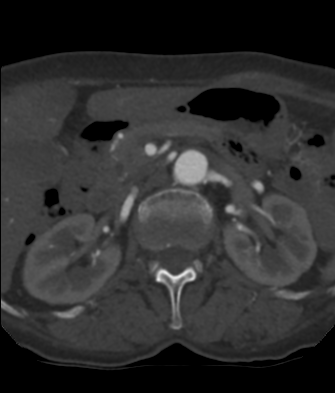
Transverse CT angiogram image through the abdomen.
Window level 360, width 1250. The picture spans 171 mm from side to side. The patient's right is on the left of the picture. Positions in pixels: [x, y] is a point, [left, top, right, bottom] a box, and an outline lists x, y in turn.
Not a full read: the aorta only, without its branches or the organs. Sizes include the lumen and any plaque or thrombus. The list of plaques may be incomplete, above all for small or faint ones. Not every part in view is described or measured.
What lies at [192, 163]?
Contrast-filled lumen of the abdominal aorta.
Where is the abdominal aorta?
[176, 151, 206, 184].
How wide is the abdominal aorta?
Measuring 18 by 16 mm.
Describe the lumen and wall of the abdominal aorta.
Contrast-filled lumen: about 560 HU.
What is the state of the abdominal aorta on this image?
Not aneurysmal, dissected or narrowed.